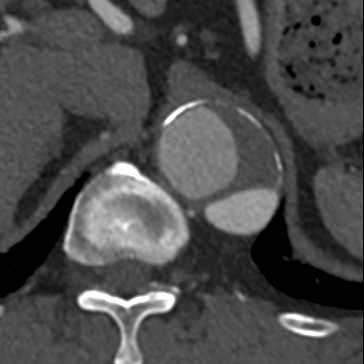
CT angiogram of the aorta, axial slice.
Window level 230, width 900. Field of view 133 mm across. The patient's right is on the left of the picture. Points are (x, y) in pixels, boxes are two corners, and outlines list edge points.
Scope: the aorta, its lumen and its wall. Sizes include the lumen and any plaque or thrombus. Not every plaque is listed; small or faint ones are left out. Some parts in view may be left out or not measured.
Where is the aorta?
(158, 100)-(280, 233).
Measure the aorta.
53 x 39 mm.
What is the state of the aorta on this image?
Dissection, with two lumens.
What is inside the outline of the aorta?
True lumen: outline (259, 187) (274, 190) (277, 203) (266, 223) (256, 231) (226, 231) (221, 224) (212, 222) (206, 216) (205, 208) (210, 203), on the left posterior side. False lumen: (197, 151), along the right anterior wall, near 210 HU. Non-calcified wall material: outline (208, 102) (221, 109) (232, 106) (240, 117) (271, 142) (275, 149) (271, 157) (278, 180) (273, 188) (259, 186) (236, 191) (210, 202) (199, 211) (191, 201) (227, 186) (237, 171) (232, 132) (216, 112) (206, 107), on the left side, near 40 HU. Wall calcification: (171, 117), along the right anterior wall.